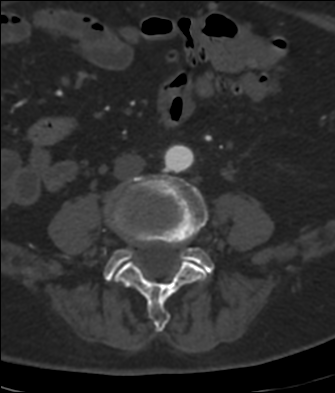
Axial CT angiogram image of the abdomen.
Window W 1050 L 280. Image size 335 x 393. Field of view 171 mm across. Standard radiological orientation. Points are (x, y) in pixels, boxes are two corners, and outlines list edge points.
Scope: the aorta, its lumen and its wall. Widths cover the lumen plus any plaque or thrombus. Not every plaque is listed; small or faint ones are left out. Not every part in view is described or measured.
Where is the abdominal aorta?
Outline (174, 147) (184, 147) (192, 155) (192, 160) (185, 168) (173, 169) (166, 164) (166, 155).
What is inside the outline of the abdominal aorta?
Contrast-filled lumen: about 430 HU.
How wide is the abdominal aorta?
14 x 12 mm.
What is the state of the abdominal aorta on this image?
Not aneurysmal, dissected or narrowed.